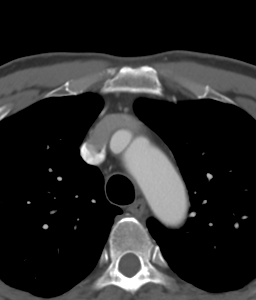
Axial CT angiography image of the upper chest.
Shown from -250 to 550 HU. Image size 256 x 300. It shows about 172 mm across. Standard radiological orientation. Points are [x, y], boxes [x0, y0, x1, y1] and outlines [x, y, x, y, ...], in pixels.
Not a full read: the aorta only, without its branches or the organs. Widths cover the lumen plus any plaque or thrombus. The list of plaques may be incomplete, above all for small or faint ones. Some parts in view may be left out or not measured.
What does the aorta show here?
[{"segment": "aortic arch", "location": "outline [119, 130, 128, 131, 133, 139, 138, 137, 145, 138, 172, 166, 182, 184, 185, 198, 185, 211, 183, 217, 178, 222, 166, 223, 154, 212, 137, 180, 126, 166, 124, 153, 122, 151, 114, 152, 110, 147, 113, 135]", "finding": "unremarkable", "size": "seen along its length, about 26 mm in width", "lumen": "near 310 HU"}]